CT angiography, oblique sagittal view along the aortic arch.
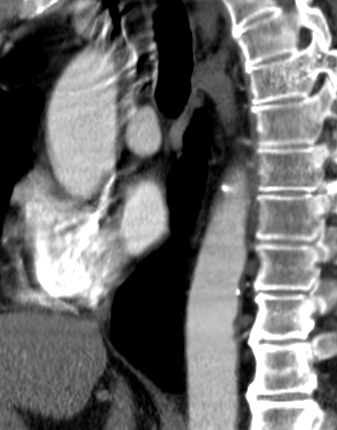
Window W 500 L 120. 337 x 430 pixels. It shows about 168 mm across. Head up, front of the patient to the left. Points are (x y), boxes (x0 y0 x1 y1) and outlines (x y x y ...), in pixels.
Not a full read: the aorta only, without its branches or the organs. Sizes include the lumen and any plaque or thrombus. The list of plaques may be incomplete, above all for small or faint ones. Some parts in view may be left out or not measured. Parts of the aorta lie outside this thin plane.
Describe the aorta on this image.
Ascending aorta outline (96 49 110 55 118 75 115 82 115 143 113 159 99 180 99 184 79 199 60 183 55 174 50 152 48 111 55 87 68 67 78 55 86 50): single lumen, without aneurysm or stenosis, up to about 34 mm wide on this picture. Wall calcification: (110 80).
Aorta from the descending thoracic part to the diaphragm outline (243 166 250 168 244 183 254 196 248 208 243 283 238 285 242 290 237 300 241 341 237 342 235 421 233 429 189 429 188 283 197 268 217 192 232 180 226 178 232 170 228 168): single lumen, without aneurysm or stenosis, up to about 26 mm wide on this picture. Non-calcified plaque or thrombus: outline (220 190 226 198 221 209 209 222 210 212 216 201 215 197); outline (243 166 250 169 248 180 243 182 238 173 237 181 231 184 232 180 227 178 231 168); outline (245 185 250 186 249 191 254 195 248 208 250 212 248 216 245 215). Wall calcification: (225 188); (237 292).